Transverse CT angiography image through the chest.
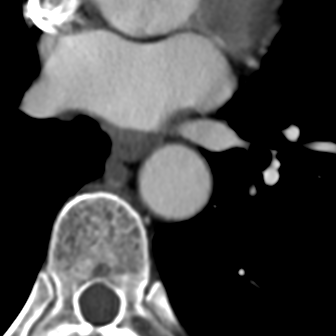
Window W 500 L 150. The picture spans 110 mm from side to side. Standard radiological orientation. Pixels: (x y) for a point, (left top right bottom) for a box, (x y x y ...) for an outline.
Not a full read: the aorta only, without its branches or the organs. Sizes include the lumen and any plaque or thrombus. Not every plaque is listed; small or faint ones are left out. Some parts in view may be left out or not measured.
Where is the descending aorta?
Outline (167 146 189 150 206 173 204 198 185 215 164 215 156 211 142 192 146 165).
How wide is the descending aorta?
23 x 21 mm.
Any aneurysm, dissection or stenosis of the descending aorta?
Single lumen, without aneurysm or stenosis.
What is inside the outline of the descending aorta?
Contrast-filled lumen: near 230 HU.